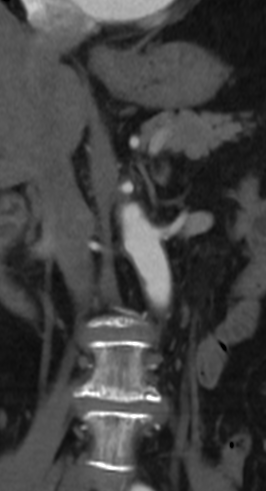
Coronal CT angiography reformat of the abdominal aorta.
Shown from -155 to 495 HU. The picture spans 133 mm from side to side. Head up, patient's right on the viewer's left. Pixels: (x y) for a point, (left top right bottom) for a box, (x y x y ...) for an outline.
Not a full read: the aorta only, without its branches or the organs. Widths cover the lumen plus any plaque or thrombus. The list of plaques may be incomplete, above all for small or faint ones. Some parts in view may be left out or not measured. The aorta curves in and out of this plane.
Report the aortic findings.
Abdominal aorta outline (129 205 134 205 149 226 161 233 158 237 158 246 168 273 168 291 165 301 153 299 148 293 147 282 133 256 126 249 126 227 122 215 125 207): no aneurysm, dissection or stenosis, up to about 16 mm wide on this picture.